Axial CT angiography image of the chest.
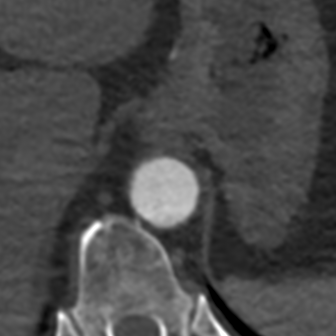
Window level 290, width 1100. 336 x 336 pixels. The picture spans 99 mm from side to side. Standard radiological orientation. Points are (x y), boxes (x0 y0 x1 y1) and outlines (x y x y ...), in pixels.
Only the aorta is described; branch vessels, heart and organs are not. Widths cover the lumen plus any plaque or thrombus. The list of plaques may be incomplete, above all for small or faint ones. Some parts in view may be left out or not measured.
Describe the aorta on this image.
[{"segment": "descending aorta", "location": "(131 157 198 227)", "finding": "not aneurysmal, dissected or narrowed", "size": "21 x 20 mm", "patent lumen": "near 510 HU"}]